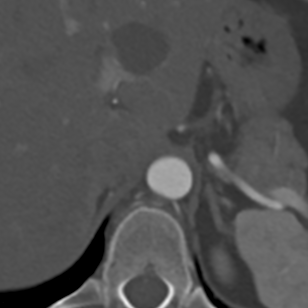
CT angiography of the aorta, axial slice.
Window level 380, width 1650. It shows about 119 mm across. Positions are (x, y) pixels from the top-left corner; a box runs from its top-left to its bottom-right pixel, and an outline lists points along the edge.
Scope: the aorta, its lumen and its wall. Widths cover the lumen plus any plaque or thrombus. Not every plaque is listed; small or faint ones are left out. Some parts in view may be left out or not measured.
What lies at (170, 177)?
Lumen of the aorta.
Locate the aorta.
Outline (164, 156) (175, 156) (190, 169) (191, 185) (181, 197) (165, 197) (155, 192) (147, 182) (149, 167).
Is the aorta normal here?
Normal.
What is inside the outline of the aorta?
Lumen: about 600 HU.
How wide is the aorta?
About 17 mm across.